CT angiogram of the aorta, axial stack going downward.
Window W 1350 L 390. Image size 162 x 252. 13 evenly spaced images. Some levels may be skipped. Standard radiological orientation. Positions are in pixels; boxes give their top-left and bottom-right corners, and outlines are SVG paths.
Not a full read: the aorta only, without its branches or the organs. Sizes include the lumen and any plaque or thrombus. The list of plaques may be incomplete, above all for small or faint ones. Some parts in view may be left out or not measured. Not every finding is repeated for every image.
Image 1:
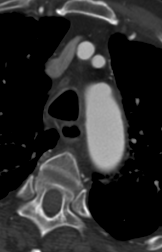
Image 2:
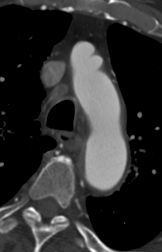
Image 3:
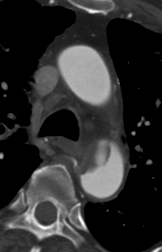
Image 3. Ascending aorta x1=59 y1=46 x2=110 y2=103: single lumen, without aneurysm or stenosis. Descending aorta x1=80 y1=141 x2=122 y2=199: non-enhancing thickening of the wall. Lumen: (x=104, y=179), on the left posterior side, taking 70% of the vessel's area. Wall thickening: (x=92, y=153), on the right anterior side.
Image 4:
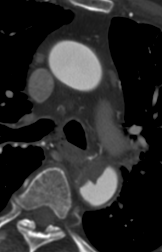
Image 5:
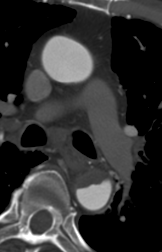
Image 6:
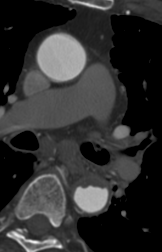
Image 5. Ascending aorta x1=43 y1=36 x2=92 y2=81: single lumen, without aneurysm or stenosis. Descending aorta x1=74 y1=169 x2=111 y2=209: non-enhancing thickening of the wall. Lumen: (x=94, y=197), along the posterior wall, 60% of the cross-section. Wall thickening: (x=89, y=178), along the anterior wall.
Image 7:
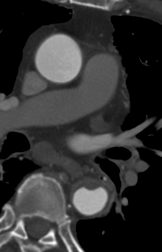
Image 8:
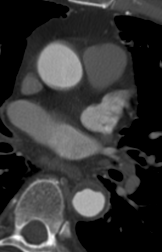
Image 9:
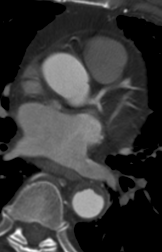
Image 9. Descending aorta x1=72 y1=183 x2=104 y2=217: non-enhancing wall thickening beside the lumen. Lumen: (x=87, y=203), 75% of the cross-section. Wall thickening: (x=95, y=188), on the anterior side.
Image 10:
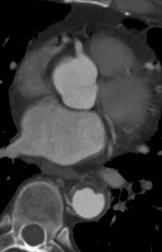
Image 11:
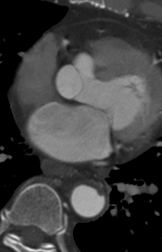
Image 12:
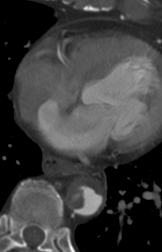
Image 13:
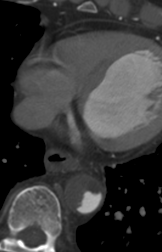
Image 12. Descending aorta x1=69 y1=179 x2=101 y2=214: non-enhancing thickening of the wall. Lumen: (x=92, y=202), on the left posterior side, 45% of the cross-section. Wall thickening: (x=76, y=197), on the right side.
Impression:
Non-enhancing wall thickening of the aortic arch and descending aorta, seen from images 1 to 13.